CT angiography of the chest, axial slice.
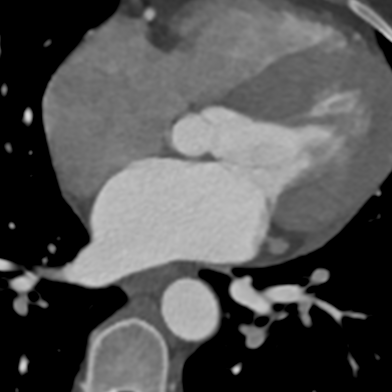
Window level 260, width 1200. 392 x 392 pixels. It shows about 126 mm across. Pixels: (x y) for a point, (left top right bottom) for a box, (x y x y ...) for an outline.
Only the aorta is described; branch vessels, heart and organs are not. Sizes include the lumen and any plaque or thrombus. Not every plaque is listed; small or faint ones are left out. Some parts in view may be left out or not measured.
Findings:
Proximal ascending aorta (193 133): no dissection or stenosis seen.
Descending thoracic aorta outline (179 281 199 283 215 304 211 330 198 338 177 334 164 316 164 294): normal, 19 x 16 mm. Patent lumen: about 490 HU.
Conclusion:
Normal aorta here.